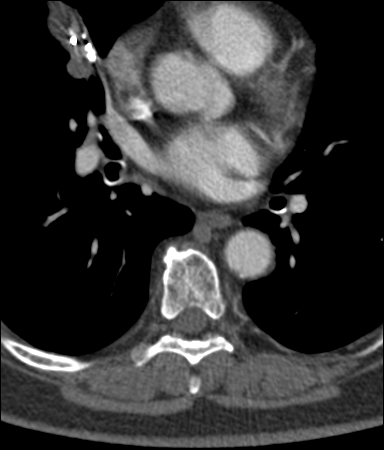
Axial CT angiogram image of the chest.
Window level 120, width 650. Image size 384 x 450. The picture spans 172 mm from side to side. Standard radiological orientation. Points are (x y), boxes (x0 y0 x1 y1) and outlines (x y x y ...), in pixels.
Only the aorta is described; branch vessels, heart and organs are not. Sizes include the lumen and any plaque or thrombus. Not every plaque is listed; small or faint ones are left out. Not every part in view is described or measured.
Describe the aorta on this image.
Ascending aorta: outline (168 54 190 56 195 63 208 65 213 69 219 81 230 93 228 106 218 116 210 116 201 108 171 110 156 96 155 69)
- finding: single lumen, without aneurysm or stenosis
- size: short axis about 24 mm (oblique cut)
Descending aorta: outline (242 231 257 231 263 234 272 246 272 261 260 275 238 276 227 262 228 243)
- finding: no aneurysm, dissection or stenosis
- size: 21 x 20 mm
- contrast-filled lumen: about 230 HU